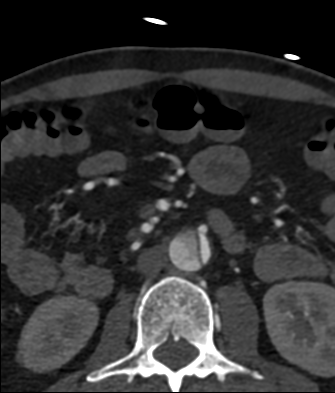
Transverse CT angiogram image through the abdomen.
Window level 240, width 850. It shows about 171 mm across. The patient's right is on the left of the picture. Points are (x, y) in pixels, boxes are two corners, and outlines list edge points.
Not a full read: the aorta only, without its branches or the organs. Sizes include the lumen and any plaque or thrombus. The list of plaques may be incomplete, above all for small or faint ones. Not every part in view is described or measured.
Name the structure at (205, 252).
True lumen of the abdominal aorta.
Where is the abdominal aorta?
(169, 232)-(210, 270).
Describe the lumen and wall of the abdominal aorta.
True lumen: (205, 252), on the left side. False lumen: (183, 252), along the right posterior wall, about 290 HU.
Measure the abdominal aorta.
Diameter about 21 mm.
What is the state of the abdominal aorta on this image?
Dissection, with two lumens.